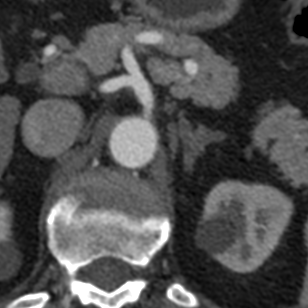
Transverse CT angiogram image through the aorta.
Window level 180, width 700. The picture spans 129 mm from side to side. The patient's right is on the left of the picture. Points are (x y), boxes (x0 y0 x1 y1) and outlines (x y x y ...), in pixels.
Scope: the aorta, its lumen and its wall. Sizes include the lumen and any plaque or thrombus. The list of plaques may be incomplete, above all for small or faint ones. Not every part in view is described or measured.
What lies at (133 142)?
Patent lumen of the aorta.
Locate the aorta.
(112 119 154 166).
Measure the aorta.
Measuring 20 by 18 mm.
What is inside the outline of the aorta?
Patent lumen: near 330 HU.
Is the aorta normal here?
Single lumen, without aneurysm or stenosis.